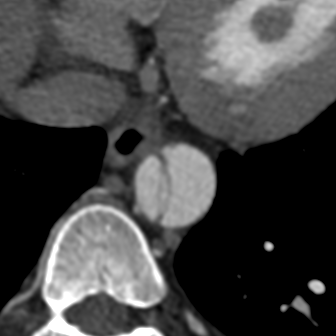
Transverse CT angiography image through the chest.
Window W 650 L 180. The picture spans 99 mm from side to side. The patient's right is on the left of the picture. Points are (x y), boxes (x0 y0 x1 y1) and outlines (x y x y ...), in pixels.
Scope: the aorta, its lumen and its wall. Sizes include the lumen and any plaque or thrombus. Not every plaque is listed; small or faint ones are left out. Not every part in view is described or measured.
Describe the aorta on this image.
Descending thoracic aorta: (137 146 213 225)
- finding: dissection, with two lumens
- size: measuring 24 by 23 mm
- true lumen: outline (149 156 159 161 159 170 165 176 165 210 153 218 141 208 137 197 137 172), on the right side, about 280 HU
- false lumen: (190 184), on the left side, about 280 HU